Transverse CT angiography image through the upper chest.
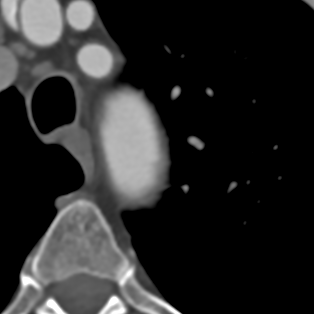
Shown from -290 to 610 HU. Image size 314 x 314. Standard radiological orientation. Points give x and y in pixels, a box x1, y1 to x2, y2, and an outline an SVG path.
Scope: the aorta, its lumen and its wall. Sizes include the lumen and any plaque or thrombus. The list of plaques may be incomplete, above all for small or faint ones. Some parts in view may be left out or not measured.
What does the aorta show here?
Aortic arch: outline M120 96H134L146 108L155 133L157 160L153 163V180L136 192L117 184L103 145V125L108 120L110 102Z
- finding: no aneurysm, dissection or stenosis
- lumen: near 340 HU